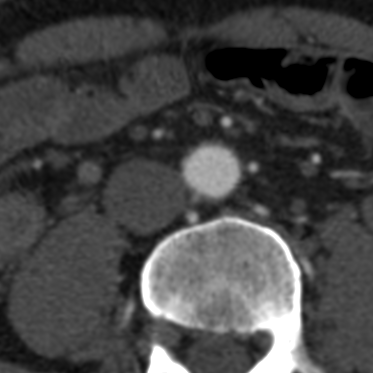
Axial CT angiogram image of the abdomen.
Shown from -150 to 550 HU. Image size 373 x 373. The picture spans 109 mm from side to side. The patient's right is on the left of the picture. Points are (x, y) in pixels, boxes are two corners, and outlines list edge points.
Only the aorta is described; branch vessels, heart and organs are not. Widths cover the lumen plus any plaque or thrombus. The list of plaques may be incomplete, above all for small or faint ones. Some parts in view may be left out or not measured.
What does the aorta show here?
Abdominal aorta: outline (203, 147) (225, 149) (237, 161) (237, 179) (227, 192) (206, 194) (187, 182) (185, 163)
- finding: not aneurysmal, dissected or narrowed
- size: about 15 mm across